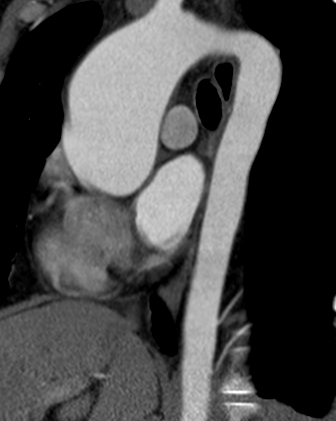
CT angiogram, oblique sagittal view along the aortic arch.
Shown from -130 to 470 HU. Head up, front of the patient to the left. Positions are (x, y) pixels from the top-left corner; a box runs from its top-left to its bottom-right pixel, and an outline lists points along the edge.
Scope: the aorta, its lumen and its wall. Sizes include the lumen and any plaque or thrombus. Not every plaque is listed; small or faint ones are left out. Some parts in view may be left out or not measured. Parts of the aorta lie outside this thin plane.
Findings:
Aorta from the ascending part to the arch outline (158, 0) (183, 0) (179, 7) (184, 13) (190, 13) (224, 33) (233, 32) (235, 55) (219, 51) (205, 53) (179, 76) (162, 113) (152, 168) (72, 168) (64, 154) (62, 138) (65, 123) (70, 119) (70, 83) (77, 69) (96, 45) (146, 15): aneurysmal.
Aorta from the descending thoracic part to the diaphragm outline (239, 32) (257, 35) (271, 45) (278, 57) (279, 84) (245, 177) (240, 216) (226, 260) (216, 313) (207, 418) (181, 420) (186, 311) (198, 263) (214, 157) (234, 106) (241, 66) (234, 46) (234, 33): single lumen, without aneurysm or stenosis.
Summary:
Aneurysm of the ascending aorta and aortic arch.